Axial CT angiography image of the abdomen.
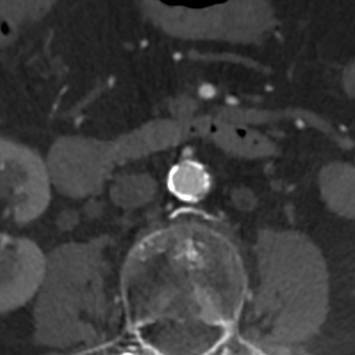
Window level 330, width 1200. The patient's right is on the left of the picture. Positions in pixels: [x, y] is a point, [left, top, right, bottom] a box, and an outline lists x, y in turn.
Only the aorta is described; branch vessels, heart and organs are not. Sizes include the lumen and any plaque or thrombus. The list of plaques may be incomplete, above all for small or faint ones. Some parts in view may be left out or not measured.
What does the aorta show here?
Abdominal aorta [167, 160, 212, 202]: no aneurysm, dissection or stenosis. Contrast-filled lumen: outline [186, 160, 210, 181, 203, 193, 184, 191, 174, 181, 180, 164], near 470 HU. Calcified plaque: [171, 186], along the right posterior wall; [199, 166], along the left anterior wall.